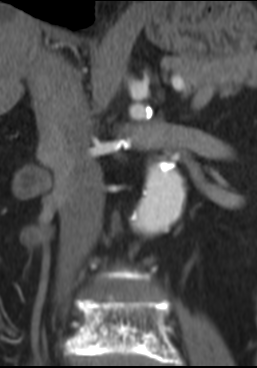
Coronal CT angiography reformat of the abdominal aorta.
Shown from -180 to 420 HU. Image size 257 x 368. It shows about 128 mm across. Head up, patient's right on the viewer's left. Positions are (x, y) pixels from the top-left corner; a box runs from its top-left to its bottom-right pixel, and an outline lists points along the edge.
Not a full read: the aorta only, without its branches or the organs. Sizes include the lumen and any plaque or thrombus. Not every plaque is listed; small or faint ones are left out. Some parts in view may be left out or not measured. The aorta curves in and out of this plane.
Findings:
Abdominal aorta (132, 159)-(186, 231): no aneurysm, dissection or stenosis, cut off-center by this plane. Calcified plaque: (164, 166).
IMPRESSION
No aneurysm, dissection or stenosis here. Calcified plaque.